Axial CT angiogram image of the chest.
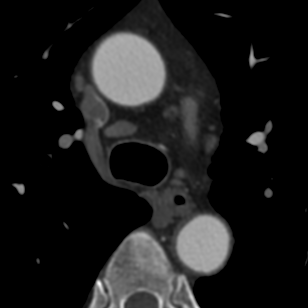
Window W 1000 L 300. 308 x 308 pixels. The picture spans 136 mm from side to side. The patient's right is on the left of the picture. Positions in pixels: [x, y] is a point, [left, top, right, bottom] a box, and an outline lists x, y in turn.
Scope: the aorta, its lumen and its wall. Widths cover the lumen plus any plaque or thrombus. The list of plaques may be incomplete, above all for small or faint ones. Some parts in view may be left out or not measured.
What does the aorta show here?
Ascending aorta: outline [116, 35, 141, 38, 158, 54, 162, 64, 162, 84, 155, 96, 136, 104, 127, 104, 115, 101, 99, 88, 93, 75, 93, 61, 99, 48]
- finding: single lumen, without aneurysm or stenosis
- size: diameter about 31 mm
Descending thoracic aorta: outline [201, 216, 218, 220, 228, 236, 223, 259, 210, 270, 196, 270, 186, 263, 178, 252, 178, 236, 194, 219]
- finding: not aneurysmal, dissected or narrowed
- size: 24 x 22 mm
- patent lumen: about 440 HU